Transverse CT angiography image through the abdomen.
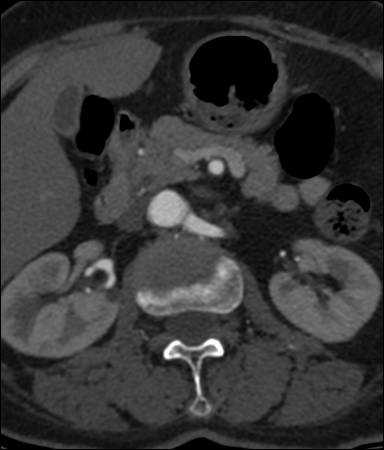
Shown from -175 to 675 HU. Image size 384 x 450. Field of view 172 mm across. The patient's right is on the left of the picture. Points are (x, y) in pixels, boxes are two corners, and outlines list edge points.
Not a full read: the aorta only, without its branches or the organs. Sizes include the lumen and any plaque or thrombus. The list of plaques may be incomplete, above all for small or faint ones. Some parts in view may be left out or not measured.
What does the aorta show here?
Abdominal aorta: (150, 192)-(185, 224)
- finding: no aneurysm, dissection or stenosis
- size: 16 x 15 mm
- contrast-filled lumen: about 410 HU